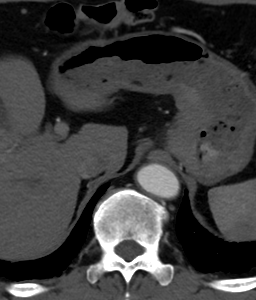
Transverse CT angiography image through the aorta.
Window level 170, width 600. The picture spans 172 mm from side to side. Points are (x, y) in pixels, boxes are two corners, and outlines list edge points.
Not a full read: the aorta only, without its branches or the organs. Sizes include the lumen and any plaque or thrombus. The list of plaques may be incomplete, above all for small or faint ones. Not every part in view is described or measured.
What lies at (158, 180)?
Contrast-filled lumen of the aorta.
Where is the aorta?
(138, 165)-(177, 196).
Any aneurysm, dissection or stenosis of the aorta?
Single lumen, without aneurysm or stenosis.
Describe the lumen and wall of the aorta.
Contrast-filled lumen: near 270 HU.
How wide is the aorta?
Short axis about 19 mm (oblique cut).